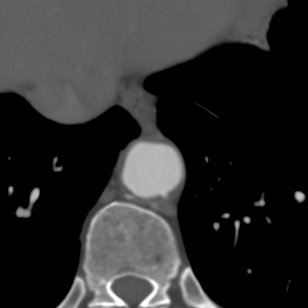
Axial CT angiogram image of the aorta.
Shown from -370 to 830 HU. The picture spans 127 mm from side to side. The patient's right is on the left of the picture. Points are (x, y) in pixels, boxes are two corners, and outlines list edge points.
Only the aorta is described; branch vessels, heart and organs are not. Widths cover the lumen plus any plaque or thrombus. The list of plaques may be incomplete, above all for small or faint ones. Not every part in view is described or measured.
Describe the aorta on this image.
Aorta (119, 138)-(184, 204): not aneurysmal, dissected or narrowed, about 27 mm across. Contrast-filled lumen: about 480 HU. Non-calcified plaque or thrombus: (155, 201), on the posterior side, near 80 HU.